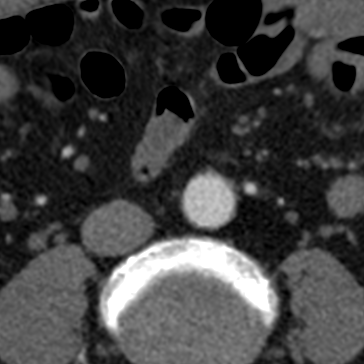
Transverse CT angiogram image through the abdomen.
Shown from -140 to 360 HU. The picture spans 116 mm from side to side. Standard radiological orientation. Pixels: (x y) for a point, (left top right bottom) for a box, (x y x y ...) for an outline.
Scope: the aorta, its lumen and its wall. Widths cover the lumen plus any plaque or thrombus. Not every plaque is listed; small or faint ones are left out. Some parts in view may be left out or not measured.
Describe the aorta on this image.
Abdominal aorta: (185 177 232 225)
- finding: no aneurysm, dissection or stenosis
- size: measuring 16 by 15 mm